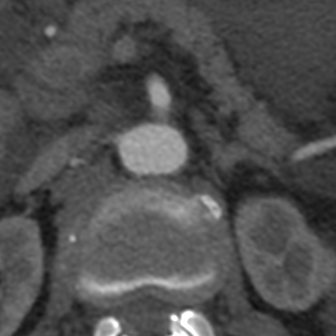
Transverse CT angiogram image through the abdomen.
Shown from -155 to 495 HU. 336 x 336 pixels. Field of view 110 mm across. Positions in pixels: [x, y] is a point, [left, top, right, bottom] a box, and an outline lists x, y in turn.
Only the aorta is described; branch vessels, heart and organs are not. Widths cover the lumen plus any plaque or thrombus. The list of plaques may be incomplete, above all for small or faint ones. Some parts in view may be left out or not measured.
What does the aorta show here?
Abdominal aorta outline [126, 126, 166, 126, 174, 130, 185, 145, 183, 161, 170, 172, 131, 170, 120, 153, 120, 135]: single lumen, without aneurysm or stenosis, about 15 mm wide, cut at a slant.